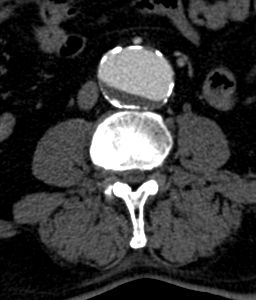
CT angiography of the abdomen, axial slice.
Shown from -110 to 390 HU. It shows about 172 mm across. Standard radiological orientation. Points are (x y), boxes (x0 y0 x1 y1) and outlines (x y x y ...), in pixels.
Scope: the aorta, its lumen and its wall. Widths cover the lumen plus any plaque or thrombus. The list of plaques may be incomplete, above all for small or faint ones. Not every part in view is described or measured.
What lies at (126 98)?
Non-calcified wall material in the abdominal aorta.
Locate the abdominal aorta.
(98 46 172 109).
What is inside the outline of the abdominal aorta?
Contrast-filled lumen: outline (125 48 133 52 142 51 144 49 151 51 167 61 172 71 172 75 167 84 165 97 159 100 153 100 110 86 99 78 98 70 107 60 108 55 114 56). Non-calcified wall material: (126 98), on the posterior side. Wall calcification: (116 104), on the right posterior side; (117 50), on the right anterior side; (137 47), along the anterior wall; (158 53), on the left anterior side; (165 100), on the left posterior side; (170 88), along the left wall.
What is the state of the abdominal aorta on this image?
Aneurysmal.
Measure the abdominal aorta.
About 43 mm wide, cut at a slant.